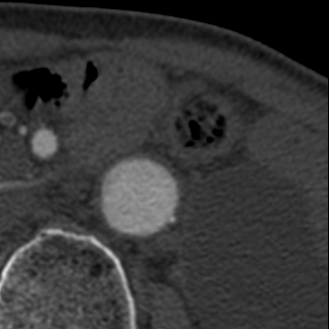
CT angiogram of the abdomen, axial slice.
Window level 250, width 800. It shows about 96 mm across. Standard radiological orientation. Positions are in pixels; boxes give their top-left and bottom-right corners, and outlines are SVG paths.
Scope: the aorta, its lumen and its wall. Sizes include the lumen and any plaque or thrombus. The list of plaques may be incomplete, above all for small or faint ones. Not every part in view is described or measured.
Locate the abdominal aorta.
x1=101 y1=158 x2=176 y2=235.
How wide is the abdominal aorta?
23 x 22 mm.
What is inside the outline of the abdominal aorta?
Contrast-filled lumen: near 280 HU.
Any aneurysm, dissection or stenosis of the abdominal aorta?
Not aneurysmal, dissected or narrowed.